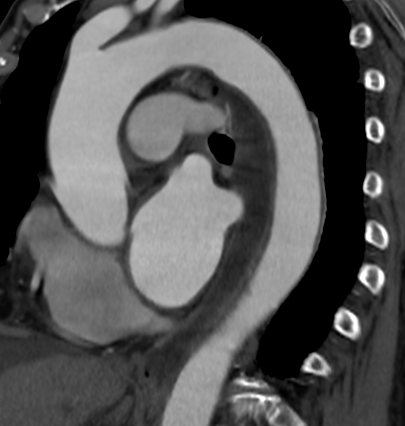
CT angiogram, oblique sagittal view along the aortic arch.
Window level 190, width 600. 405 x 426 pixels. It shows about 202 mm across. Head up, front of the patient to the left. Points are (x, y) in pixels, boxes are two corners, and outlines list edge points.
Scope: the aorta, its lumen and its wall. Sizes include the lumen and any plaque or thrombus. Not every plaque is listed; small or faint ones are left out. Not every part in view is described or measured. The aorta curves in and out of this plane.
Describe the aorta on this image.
Aorta from the ascending part to the diaphragm: outline (183, 23) (232, 28) (279, 65) (316, 118) (325, 205) (312, 259) (231, 351) (205, 425) (162, 422) (182, 370) (227, 328) (250, 294) (271, 240) (278, 153) (268, 118) (246, 92) (204, 64) (172, 64) (139, 88) (118, 122) (125, 202) (61, 202) (49, 150) (72, 50) (106, 50)
- finding: single lumen, without dissection or stenosis; this cut does not show the true width
- size: up to about 34 mm wide on this picture
- non-calcified plaque or thrombus: outline (307, 110) (310, 110) (316, 118) (313, 126) (306, 116); (317, 141)